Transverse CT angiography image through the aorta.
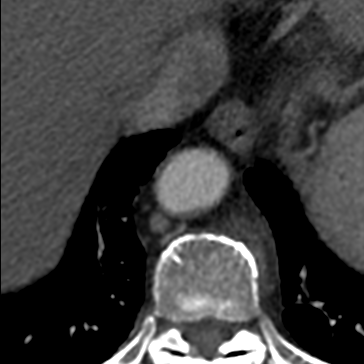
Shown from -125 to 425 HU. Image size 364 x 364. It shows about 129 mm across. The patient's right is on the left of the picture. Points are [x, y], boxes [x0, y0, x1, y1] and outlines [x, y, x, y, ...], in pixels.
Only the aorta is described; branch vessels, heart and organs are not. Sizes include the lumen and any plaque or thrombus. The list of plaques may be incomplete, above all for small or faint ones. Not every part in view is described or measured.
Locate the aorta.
[160, 152, 225, 211].
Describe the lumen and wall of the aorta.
Patent lumen: about 190 HU.
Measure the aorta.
Short axis about 19 mm (oblique cut).
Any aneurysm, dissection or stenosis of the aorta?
Single lumen, without aneurysm or stenosis.